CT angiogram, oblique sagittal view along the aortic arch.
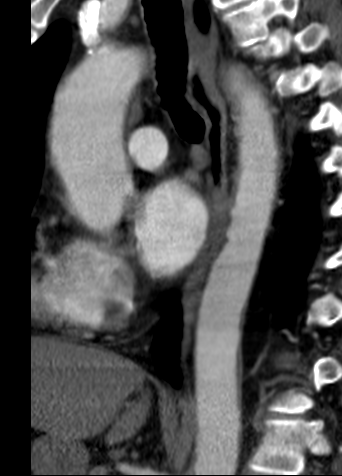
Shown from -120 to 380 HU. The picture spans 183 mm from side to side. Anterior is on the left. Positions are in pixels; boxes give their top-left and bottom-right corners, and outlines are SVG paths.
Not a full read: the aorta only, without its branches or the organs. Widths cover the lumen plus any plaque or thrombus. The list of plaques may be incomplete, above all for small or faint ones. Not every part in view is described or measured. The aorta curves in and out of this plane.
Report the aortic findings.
Aorta from the ascending part to the arch x1=49 y1=40 x2=146 y2=204: wider than usual in the arch, up to about 39 mm wide on this picture.
Aorta from the descending thoracic part to the diaphragm x1=189 y1=70 x2=283 y2=474: no aneurysm, dissection or stenosis, up to about 28 mm wide on this picture. Non-calcified wall material: (x=220, y=243); (x=233, y=108); (x=233, y=188).